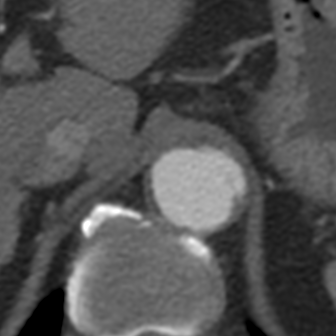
Transverse CT angiography image through the aorta.
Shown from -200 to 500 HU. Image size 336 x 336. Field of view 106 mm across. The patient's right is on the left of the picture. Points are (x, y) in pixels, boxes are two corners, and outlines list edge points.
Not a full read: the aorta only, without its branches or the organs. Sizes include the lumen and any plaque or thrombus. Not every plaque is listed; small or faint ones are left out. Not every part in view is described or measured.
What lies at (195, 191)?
Patent lumen of the aorta.
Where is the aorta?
(154, 144)-(242, 231).
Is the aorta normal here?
Not aneurysmal, dissected or narrowed.
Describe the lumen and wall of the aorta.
Patent lumen: about 270 HU.
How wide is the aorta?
About 28 mm across.